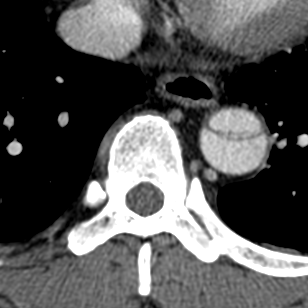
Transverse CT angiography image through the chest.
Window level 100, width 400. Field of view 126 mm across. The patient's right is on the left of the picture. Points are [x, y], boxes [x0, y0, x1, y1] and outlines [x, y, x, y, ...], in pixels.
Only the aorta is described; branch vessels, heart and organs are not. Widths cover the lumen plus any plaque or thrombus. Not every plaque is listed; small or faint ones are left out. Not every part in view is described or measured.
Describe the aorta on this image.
Descending aorta outline [222, 110, 245, 110, 260, 122, 260, 129, 265, 135, 265, 153, 260, 162, 246, 172, 224, 172, 215, 167, 203, 153, 200, 135, 212, 117]: dissection, with two lumens, diameter about 26 mm. True lumen: [237, 122], on the anterior side, near 200 HU. False lumen: [235, 155], on the posterior side, near 200 HU.